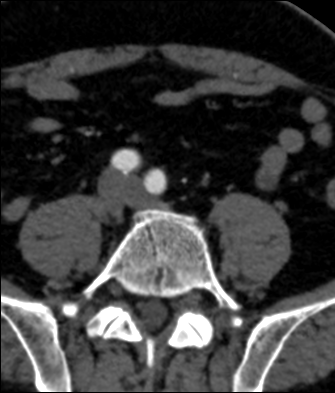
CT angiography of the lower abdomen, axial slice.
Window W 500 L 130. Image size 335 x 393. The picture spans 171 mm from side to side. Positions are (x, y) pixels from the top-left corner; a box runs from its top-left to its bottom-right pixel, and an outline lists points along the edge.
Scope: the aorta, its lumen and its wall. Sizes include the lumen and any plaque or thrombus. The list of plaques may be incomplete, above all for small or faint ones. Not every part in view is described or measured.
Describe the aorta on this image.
Right iliac artery: (114, 152)-(135, 169)
- finding: no aneurysm, dissection or stenosis
- size: about 9 mm wide, cut at a slant
- lumen: near 260 HU
Left iliac artery: (147, 173)-(163, 190)
- finding: not aneurysmal, dissected or narrowed
- size: about 9 mm wide, cut at a slant